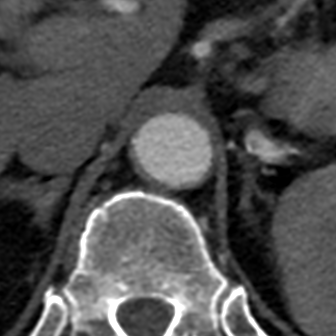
CT angiogram of the aorta, axial slice.
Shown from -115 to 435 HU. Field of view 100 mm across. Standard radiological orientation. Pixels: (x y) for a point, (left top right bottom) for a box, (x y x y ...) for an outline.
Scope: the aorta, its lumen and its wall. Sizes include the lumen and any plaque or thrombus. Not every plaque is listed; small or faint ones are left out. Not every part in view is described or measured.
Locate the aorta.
Outline (161 115 183 115 206 134 210 157 206 170 196 180 158 180 139 161 133 138).
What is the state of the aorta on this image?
Not aneurysmal, dissected or narrowed.
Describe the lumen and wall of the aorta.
Contrast-filled lumen: about 230 HU.
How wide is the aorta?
23 x 20 mm.